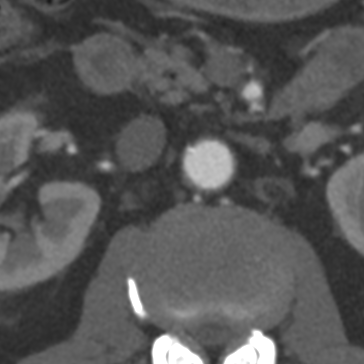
Transverse CT angiogram image through the abdomen.
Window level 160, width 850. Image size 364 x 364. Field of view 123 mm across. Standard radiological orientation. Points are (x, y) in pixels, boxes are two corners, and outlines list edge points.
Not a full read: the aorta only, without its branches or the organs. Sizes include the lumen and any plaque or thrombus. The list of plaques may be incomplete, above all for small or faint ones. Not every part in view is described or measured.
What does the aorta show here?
Abdominal aorta (186, 142)-(230, 187): single lumen, without aneurysm or stenosis, diameter about 16 mm.